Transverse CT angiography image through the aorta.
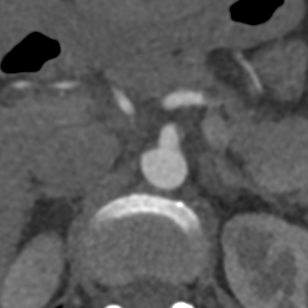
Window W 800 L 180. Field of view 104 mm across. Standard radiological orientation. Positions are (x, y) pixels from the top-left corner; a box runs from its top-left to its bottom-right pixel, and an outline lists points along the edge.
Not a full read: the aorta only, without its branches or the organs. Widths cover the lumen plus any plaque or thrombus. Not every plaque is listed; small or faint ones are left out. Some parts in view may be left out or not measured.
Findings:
Aorta outline (163, 136) (174, 136) (178, 140) (178, 150) (186, 164) (184, 178) (172, 188) (158, 188) (142, 170) (142, 155) (156, 149): unremarkable, measuring 18 by 15 mm.
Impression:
Normal aorta here.